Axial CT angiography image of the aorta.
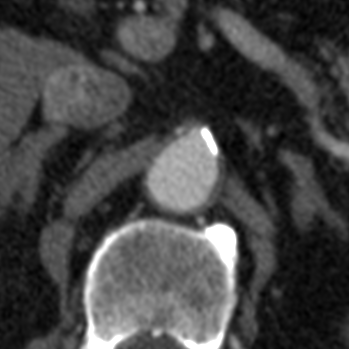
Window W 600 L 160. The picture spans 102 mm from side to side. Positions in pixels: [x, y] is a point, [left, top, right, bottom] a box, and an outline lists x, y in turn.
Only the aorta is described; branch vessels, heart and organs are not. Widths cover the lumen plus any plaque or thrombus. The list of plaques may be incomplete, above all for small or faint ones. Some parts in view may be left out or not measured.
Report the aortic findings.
Aorta outline [195, 129, 209, 129, 216, 138, 223, 168, 221, 187, 204, 206, 175, 211, 162, 206, 151, 194, 148, 169, 153, 154, 167, 140, 179, 131]: not aneurysmal, dissected or narrowed, 25 x 21 mm. Contrast-filled lumen: near 250 HU. Wall calcification: [207, 135], along the left anterior wall.